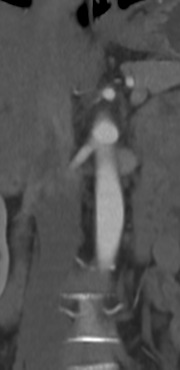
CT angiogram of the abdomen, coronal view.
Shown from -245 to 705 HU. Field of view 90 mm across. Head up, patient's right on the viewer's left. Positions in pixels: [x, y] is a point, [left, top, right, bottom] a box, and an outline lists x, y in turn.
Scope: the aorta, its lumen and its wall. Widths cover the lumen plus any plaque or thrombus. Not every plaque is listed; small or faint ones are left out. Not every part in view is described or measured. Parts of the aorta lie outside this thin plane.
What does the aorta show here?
Abdominal aorta [97, 166, 122, 265]: not aneurysmal, dissected or narrowed, up to about 12 mm wide on this picture.